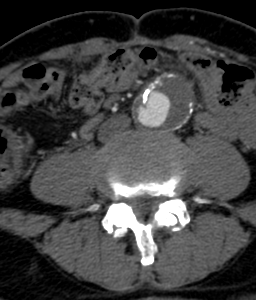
CT angiogram of the abdomen, axial slice.
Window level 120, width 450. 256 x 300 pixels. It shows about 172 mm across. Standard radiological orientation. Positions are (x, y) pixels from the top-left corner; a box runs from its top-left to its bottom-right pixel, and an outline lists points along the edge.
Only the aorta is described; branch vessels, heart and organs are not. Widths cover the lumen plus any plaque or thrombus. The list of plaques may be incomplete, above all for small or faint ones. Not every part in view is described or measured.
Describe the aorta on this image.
Abdominal aorta: (134, 74)-(195, 133)
- finding: aneurysmal dilatation
- size: short axis about 38 mm (oblique cut)
- lumen: outline (152, 92) (161, 93) (169, 102) (166, 116) (157, 126) (143, 124) (138, 118) (139, 108) (141, 106) (144, 108) (147, 107) (147, 100), on the right posterior side, near 220 HU
- non-calcified plaque or thrombus: (137, 102), on the right side; (178, 91), along the left wall
- calcified plaque: (146, 93), along the right anterior wall